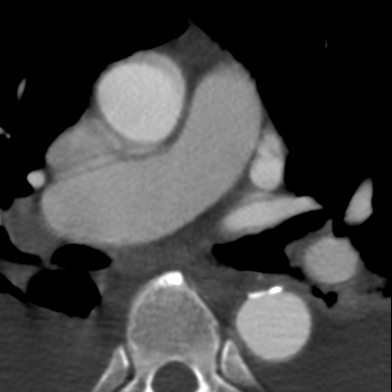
CT angiography of the chest, axial slice.
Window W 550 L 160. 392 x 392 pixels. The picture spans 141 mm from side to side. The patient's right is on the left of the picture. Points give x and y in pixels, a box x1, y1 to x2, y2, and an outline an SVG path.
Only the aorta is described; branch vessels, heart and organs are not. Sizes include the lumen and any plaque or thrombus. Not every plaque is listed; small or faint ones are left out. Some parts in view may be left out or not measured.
Aorta:
Ascending aorta x1=99 y1=56 x2=184 y2=152: single lumen, without aneurysm or stenosis, diameter about 33 mm. Patent lumen: near 290 HU.
Descending aorta x1=237 y1=288 x2=309 y2=358: single lumen, without aneurysm or stenosis, about 26 mm across. Wall calcification: (x=276, y=289), along the anterior wall.
Impression:
No aneurysm, dissection or stenosis here. Calcified plaque.